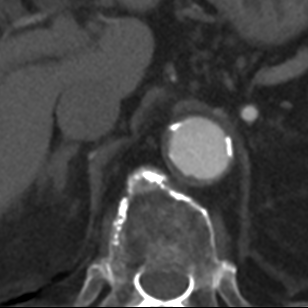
CT angiogram of the aorta, axial slice.
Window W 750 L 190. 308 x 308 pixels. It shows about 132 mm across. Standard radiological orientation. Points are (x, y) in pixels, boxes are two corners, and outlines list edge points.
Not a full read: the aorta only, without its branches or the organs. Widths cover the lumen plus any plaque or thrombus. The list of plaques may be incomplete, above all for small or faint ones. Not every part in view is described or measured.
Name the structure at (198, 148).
Patent lumen of the aorta.
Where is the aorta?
(167, 120)-(232, 177).
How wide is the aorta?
29 x 25 mm.
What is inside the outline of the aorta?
Patent lumen: about 290 HU. Calcified plaque: (174, 127), along the right anterior wall; (228, 141), along the left wall.
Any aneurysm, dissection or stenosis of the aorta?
Mild dilatation; no dissection or stenosis.